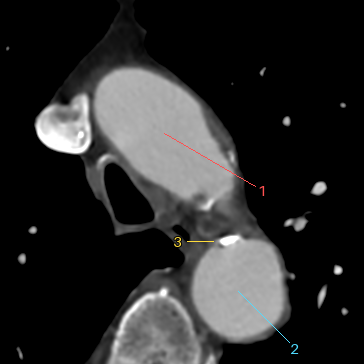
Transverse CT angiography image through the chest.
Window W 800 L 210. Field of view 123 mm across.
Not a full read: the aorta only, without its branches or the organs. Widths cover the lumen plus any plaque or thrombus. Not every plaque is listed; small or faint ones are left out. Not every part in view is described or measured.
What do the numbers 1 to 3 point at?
1. Lumen of the ascending aorta.
2. Lumen of the descending thoracic aorta.
3. Calcified plaque in the descending thoracic aorta.
Mild dilatation of the descending thoracic aorta. Atherosclerosis, with aortic wall calcification.